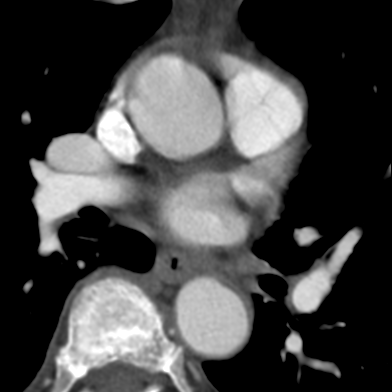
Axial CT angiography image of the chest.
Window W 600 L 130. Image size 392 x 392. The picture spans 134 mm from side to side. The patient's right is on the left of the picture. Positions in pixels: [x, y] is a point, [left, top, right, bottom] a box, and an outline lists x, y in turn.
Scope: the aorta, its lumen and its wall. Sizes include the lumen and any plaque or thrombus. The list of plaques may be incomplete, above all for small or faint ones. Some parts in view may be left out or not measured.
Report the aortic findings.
Ascending aorta: [129, 56, 220, 155]
- finding: single lumen, without aneurysm or stenosis
- size: diameter about 32 mm
Descending thoracic aorta: [176, 277, 250, 353]
- finding: no aneurysm, dissection or stenosis
- size: about 26 mm across
- non-calcified wall material: outline [220, 277, 237, 283, 244, 290, 249, 308, 219, 282], along the left anterior wall, about 60 HU